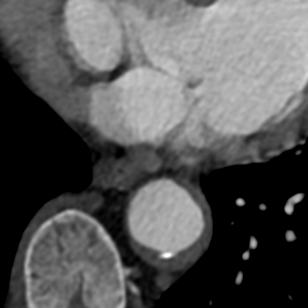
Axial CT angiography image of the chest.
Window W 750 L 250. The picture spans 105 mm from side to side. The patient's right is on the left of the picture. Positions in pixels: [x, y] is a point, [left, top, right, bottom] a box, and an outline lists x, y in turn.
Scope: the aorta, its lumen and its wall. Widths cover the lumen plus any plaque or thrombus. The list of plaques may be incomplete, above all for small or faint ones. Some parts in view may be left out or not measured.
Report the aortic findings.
Descending thoracic aorta: [129, 180, 211, 269]
- finding: no aneurysm, dissection or stenosis
- size: about 30 mm across
- lumen: outline [157, 180, 172, 180, 184, 188, 201, 209, 203, 228, 200, 235, 183, 250, 154, 250, 140, 244, 129, 231, 131, 200, 143, 186], about 370 HU
- non-calcified wall material: [186, 257], along the left posterior wall
- wall calcification: [167, 255], on the posterior side